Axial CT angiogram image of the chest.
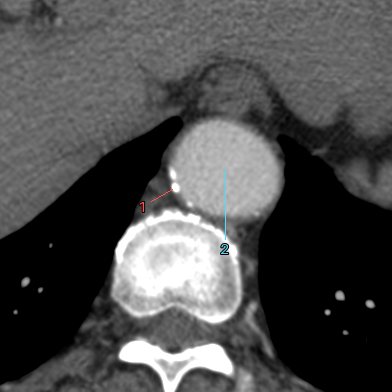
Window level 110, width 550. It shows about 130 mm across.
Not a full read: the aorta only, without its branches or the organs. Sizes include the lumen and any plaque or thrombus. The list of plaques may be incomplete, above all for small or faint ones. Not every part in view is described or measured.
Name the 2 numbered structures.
1. Wall calcification in the descending aorta.
2. Contrast-filled lumen of the descending aorta.
Mild dilatation of the descending aorta. Atherosclerosis, with calcified plaque.